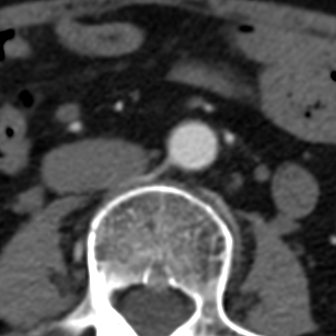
Transverse CT angiography image through the abdomen.
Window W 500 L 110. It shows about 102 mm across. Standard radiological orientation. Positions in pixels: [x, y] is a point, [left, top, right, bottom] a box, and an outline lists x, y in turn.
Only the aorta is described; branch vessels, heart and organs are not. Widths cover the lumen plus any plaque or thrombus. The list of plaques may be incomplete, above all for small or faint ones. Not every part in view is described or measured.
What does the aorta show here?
Abdominal aorta: outline [188, 125, 206, 127, 213, 137, 213, 155, 199, 166, 186, 166, 172, 157, 174, 134]
- finding: unremarkable
- size: measuring 14 by 13 mm
- contrast-filled lumen: about 230 HU